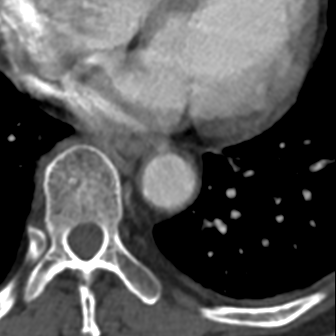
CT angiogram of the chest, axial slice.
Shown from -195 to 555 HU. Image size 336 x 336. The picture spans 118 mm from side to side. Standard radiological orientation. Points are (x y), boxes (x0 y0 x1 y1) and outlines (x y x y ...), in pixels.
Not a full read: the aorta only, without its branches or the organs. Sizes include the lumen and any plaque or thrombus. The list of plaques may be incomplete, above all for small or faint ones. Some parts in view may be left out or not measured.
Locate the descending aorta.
(139 151 197 210).
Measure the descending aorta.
Measuring 21 by 20 mm.
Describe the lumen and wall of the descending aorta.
Patent lumen: (167 181).
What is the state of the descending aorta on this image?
Single lumen, without aneurysm or stenosis.